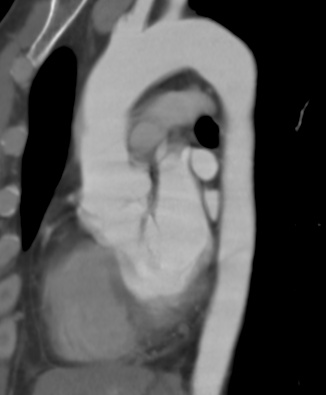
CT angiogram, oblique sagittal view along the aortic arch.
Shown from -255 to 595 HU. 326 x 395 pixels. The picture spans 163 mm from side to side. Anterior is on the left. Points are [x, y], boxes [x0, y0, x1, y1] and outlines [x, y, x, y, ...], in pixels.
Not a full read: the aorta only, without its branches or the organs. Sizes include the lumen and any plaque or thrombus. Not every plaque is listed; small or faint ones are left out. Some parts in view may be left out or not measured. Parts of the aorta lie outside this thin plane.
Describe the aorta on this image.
Aorta from the ascending part to the descending thoracic part: [77, 9, 254, 394]
- finding: no aneurysm, dissection or stenosis
- size: cut off-center by this plane